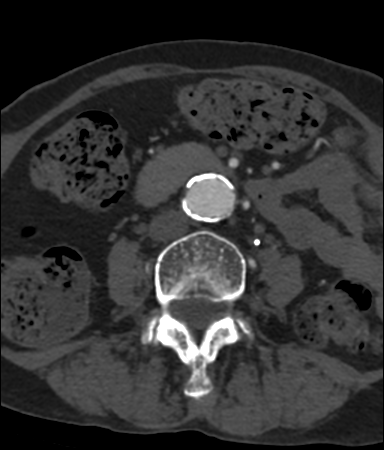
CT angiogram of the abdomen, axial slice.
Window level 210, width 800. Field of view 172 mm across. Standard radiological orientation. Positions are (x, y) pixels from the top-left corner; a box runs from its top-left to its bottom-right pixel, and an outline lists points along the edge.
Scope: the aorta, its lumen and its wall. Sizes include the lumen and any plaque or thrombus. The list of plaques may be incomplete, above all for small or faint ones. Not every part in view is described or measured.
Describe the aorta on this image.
Abdominal aorta: (183, 173)-(233, 221)
- finding: not aneurysmal, dissected or narrowed
- size: about 23 mm across
- patent lumen: (210, 199), near 310 HU
- calcified plaque: (196, 217), on the right posterior side; (198, 178), on the anterior side